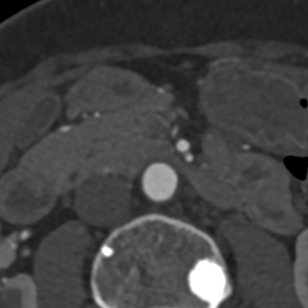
CT angiogram of the abdomen, axial slice.
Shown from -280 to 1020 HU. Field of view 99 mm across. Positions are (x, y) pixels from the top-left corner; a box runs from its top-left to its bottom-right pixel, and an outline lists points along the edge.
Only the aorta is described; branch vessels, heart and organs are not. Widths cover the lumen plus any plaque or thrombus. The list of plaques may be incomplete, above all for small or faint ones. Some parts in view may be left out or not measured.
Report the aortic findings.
Abdominal aorta: (144, 164)-(174, 198)
- finding: single lumen, without aneurysm or stenosis
- size: diameter about 11 mm